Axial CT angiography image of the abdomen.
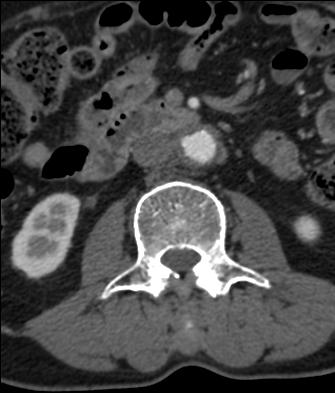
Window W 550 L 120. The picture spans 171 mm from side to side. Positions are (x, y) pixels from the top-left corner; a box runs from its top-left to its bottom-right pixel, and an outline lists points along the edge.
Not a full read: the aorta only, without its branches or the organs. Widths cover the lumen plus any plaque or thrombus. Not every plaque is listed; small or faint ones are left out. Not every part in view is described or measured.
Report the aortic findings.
Abdominal aorta (178, 126)-(216, 165): wall thickening from plaque or thrombus, without a tight stenosis, 22 x 20 mm. Patent lumen: outline (202, 130) (211, 135) (215, 143) (214, 155) (203, 163) (186, 155) (185, 148) (181, 144) (182, 138), 65% of the cross-section, near 250 HU. Non-calcified wall material: (186, 159), along the right posterior wall; outline (195, 126) (211, 128) (216, 137) (214, 138) (205, 129) (187, 134) (187, 131), on the anterior side.